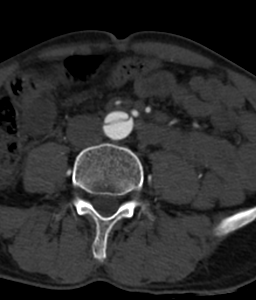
Axial CT angiography image of the abdomen.
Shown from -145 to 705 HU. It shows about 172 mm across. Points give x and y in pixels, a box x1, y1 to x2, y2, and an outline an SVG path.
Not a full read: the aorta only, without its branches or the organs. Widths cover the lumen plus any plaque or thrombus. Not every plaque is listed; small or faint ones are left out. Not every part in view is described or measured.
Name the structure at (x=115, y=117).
True lumen of the abdominal aorta.
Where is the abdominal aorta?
x1=104 y1=111 x2=132 y2=139.
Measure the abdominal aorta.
Measuring 20 by 19 mm.
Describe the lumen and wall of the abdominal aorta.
True lumen: outline M115 111L126 113L128 118L115 122H104L106 116Z, along the anterior wall, about 490 HU. False lumen: (x=118, y=130), along the posterior wall, about 500 HU.
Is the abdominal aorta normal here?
Dissected, with a true and a false lumen.